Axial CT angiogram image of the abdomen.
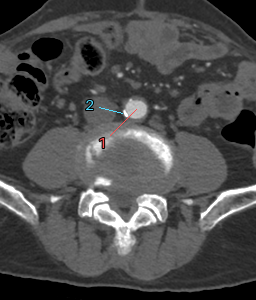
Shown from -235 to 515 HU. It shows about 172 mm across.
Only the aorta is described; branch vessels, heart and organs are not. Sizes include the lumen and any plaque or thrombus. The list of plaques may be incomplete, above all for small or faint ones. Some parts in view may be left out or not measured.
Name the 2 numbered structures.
1. Lumen of the abdominal aorta.
2. Wall calcification in the abdominal aorta.
No aneurysm, dissection or stenosis here. Atherosclerosis, with calcified plaque.